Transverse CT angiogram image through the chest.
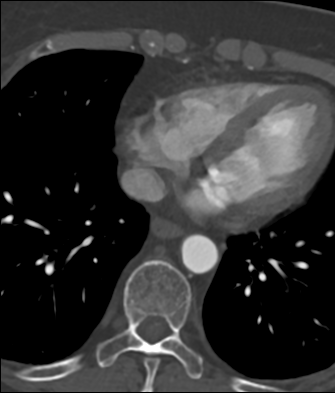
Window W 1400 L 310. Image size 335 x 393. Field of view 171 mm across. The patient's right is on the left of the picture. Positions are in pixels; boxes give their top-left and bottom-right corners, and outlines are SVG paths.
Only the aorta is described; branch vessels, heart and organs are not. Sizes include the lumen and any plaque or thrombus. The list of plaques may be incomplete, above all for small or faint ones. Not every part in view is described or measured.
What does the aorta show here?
Descending thoracic aorta: x1=182 y1=234 x2=218 y2=273
- finding: single lumen, without aneurysm or stenosis
- size: 21 x 19 mm